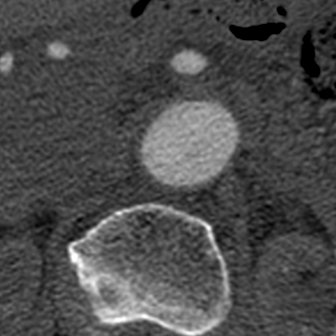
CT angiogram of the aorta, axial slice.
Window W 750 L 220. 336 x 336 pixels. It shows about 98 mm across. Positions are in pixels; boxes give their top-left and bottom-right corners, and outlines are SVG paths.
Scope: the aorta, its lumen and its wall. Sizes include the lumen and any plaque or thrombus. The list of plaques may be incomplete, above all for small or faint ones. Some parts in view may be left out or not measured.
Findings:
Aorta outline M176 102H216L237 126V143L227 163L214 176L192 186L162 183L141 160V143L148 127Z: no aneurysm, dissection or stenosis, about 26 mm across. Contrast-filled lumen: about 290 HU.
Impression:
No aneurysm, dissection or stenosis here.